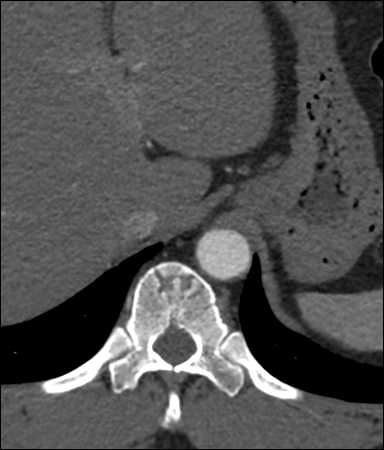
Axial CT angiogram image of the aorta.
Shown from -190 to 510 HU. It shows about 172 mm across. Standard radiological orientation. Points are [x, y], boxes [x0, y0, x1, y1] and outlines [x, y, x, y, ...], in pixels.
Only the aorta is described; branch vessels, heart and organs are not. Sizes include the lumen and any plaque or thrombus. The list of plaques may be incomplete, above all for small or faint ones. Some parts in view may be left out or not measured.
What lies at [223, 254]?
Patent lumen of the aorta.
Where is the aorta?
[198, 230, 251, 279].
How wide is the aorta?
About 24 mm across.
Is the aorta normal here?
Not aneurysmal, dissected or narrowed.
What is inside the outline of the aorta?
Patent lumen: near 300 HU. Non-calcified plaque or thrombus: [243, 275], on the left posterior side, near 50 HU.